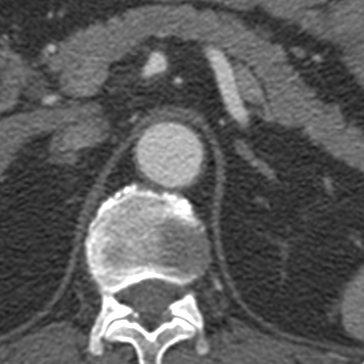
Axial CT angiogram image of the aorta.
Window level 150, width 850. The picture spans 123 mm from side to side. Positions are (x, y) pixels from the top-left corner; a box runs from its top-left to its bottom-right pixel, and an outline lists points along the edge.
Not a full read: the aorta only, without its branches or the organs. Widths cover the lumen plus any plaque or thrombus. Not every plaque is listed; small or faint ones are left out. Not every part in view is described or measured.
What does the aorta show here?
Aorta outline (164, 121) (176, 121) (190, 127) (204, 149) (204, 161) (198, 175) (183, 188) (175, 190) (150, 184) (137, 169) (135, 161) (141, 136) (156, 123): no aneurysm, dissection or stenosis, about 23 mm across. Patent lumen: about 320 HU.